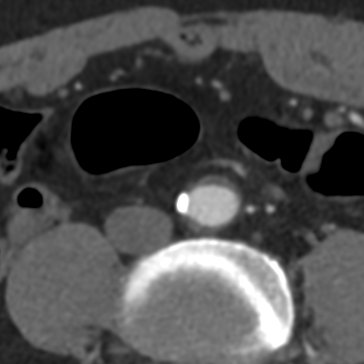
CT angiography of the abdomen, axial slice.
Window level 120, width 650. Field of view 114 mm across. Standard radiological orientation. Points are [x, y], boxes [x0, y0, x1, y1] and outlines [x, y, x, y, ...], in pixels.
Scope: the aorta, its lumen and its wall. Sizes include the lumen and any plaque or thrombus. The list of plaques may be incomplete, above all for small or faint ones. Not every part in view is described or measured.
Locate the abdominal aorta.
Outline [209, 175, 222, 175, 235, 186, 237, 206, 215, 228, 198, 230, 178, 212, 178, 202].
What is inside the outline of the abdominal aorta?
Lumen: [212, 205], near 260 HU. Non-calcified plaque or thrombus: [195, 223], on the right posterior side; [218, 181], on the left anterior side. Wall calcification: [182, 202], on the right side.
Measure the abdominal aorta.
Short axis about 15 mm (oblique cut).
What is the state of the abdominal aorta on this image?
Not aneurysmal, dissected or narrowed.